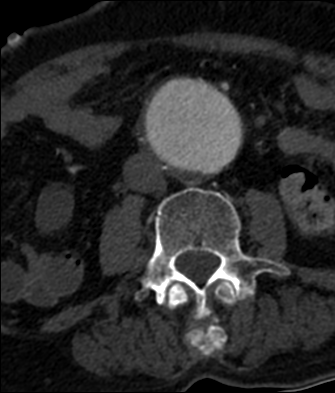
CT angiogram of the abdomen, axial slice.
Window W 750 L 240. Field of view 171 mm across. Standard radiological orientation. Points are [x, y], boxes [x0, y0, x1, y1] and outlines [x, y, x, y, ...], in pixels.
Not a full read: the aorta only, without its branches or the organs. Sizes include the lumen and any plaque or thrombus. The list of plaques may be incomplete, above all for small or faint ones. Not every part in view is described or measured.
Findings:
Abdominal aorta [139, 76, 243, 180]: aneurysm, 56 x 52 mm. Non-calcified wall material: outline [163, 81, 165, 83, 151, 98, 144, 114, 146, 140, 156, 156, 169, 166, 193, 172, 198, 170, 207, 175, 205, 178, 182, 180, 174, 177, 164, 171, 164, 165, 159, 167, 144, 151, 143, 138, 139, 133, 140, 110, 151, 90], on the right posterior side, near 40 HU.
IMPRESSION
Aneurysm of the abdominal aorta. Non-calcified plaque or thrombus.